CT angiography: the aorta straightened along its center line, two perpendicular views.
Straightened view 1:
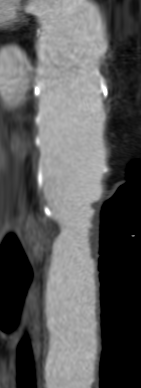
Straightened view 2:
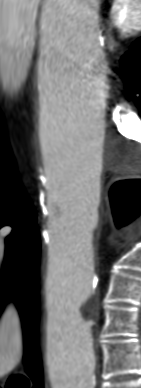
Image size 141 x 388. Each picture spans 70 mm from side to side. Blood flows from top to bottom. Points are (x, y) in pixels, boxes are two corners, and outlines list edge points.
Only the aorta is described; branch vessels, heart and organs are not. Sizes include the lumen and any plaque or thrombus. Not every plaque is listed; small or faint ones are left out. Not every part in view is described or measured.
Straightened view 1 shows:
Aorta from the ascending part to the descending thoracic part (25, 0)-(110, 387): borderline calibre in the ascending part; not dissected or narrowed, greatest width here about 36 mm. Non-calcified plaque or thrombus: (45, 351); (52, 229); (93, 237). Calcified plaque: (37, 91); (38, 141); (40, 178); (47, 211); (105, 91).
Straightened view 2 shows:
Aorta from the ascending part to the descending thoracic part (32, 0)-(109, 387): borderline in width in the ascending part, below aneurysm size; no dissection or stenosis, up to about 36 mm wide on this picture. Non-calcified plaque or thrombus: (89, 310); (94, 331). Calcified plaque: (45, 211); (95, 281); (101, 40).
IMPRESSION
Borderline calibre of the ascending aorta. Calcified plaque and non-calcified plaque or thrombus.